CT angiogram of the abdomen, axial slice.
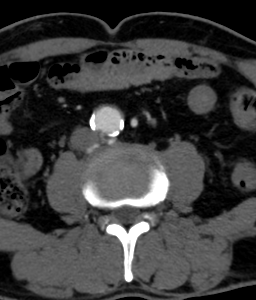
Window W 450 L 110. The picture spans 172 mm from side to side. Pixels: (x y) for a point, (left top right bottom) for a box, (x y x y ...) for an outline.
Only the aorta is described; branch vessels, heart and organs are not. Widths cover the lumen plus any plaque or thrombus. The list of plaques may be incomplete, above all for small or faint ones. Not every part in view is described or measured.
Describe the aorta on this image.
[{"segment": "abdominal aorta", "location": "(89 104 125 137)", "finding": "not aneurysmal, dissected or narrowed", "size": "about 24 mm across", "contrast-filled lumen": "outline (103 107 115 109 122 118 119 121 120 129 114 131 109 136 96 128 95 117 92 114), about 210 HU", "calcified plaque": "(92 124), on the right side; (122 124), on the left posterior side"}]